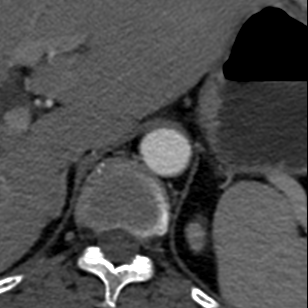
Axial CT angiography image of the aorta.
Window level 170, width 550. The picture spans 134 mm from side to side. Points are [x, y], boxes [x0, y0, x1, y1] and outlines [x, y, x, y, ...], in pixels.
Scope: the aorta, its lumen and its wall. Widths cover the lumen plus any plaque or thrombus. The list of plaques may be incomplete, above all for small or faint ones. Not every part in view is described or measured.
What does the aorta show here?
Aorta [141, 129, 190, 174]: no aneurysm, dissection or stenosis, diameter about 21 mm.